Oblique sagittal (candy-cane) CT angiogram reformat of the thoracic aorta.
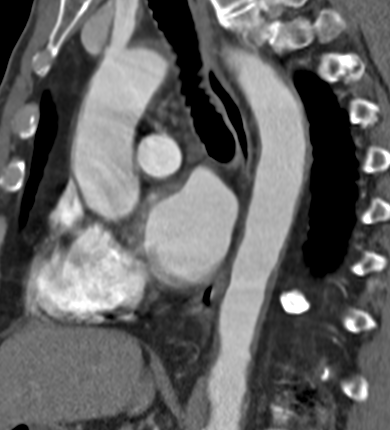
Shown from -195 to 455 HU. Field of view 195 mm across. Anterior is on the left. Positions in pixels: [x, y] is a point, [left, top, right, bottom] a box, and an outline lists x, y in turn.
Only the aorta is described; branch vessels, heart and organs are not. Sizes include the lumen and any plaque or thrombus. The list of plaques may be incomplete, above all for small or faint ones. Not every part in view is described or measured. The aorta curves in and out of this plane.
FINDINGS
Ascending aorta [72, 41, 167, 180]: single lumen, without aneurysm or stenosis, up to about 30 mm wide on this picture. Non-calcified wall material: [138, 44]; [158, 50].
Aorta from the descending thoracic part to the diaphragm outline [231, 49, 254, 53, 277, 76, 284, 76, 301, 107, 308, 159, 251, 365, 244, 375, 238, 429, 203, 429, 211, 418, 207, 388, 219, 309, 244, 238, 259, 163, 259, 126, 238, 81, 237, 67, 225, 59]: no aneurysm, dissection or stenosis, greatest width here about 24 mm. Non-calcified wall material: [217, 345]; [268, 291].
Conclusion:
No aneurysm, dissection or stenosis here. Atherosclerosis, with non-calcified plaque or thrombus.